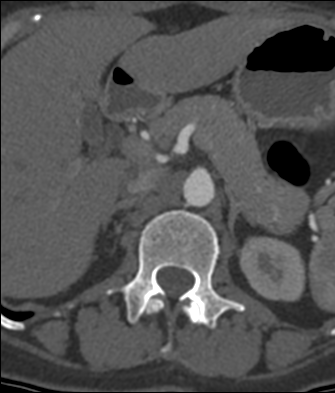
CT angiogram of the aorta, axial slice.
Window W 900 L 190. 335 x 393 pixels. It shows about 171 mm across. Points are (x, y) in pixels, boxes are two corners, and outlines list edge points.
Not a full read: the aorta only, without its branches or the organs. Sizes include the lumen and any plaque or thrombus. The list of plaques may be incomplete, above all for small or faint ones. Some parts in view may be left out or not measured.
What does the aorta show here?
Aorta (185, 174)-(213, 205): single lumen, without aneurysm or stenosis, diameter about 16 mm. Contrast-filled lumen: about 330 HU.